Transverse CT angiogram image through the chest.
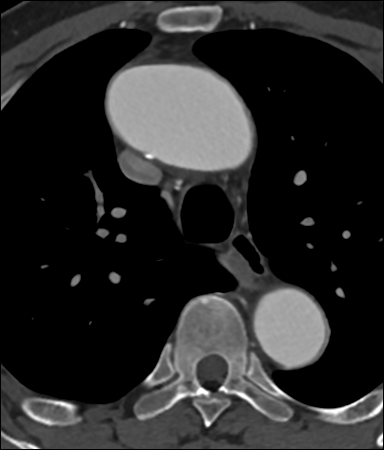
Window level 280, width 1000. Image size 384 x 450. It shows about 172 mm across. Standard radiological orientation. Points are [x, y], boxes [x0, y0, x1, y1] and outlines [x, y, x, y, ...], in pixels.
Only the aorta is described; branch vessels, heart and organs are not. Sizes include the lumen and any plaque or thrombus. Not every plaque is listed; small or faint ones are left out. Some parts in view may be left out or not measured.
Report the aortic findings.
Ascending aorta [107, 65, 251, 170]: dilated, about 45 mm wide, cut at a slant. Wall calcification: [151, 157], along the right posterior wall.
Descending aorta [254, 288, 324, 366]: wider than usual, diameter about 33 mm.